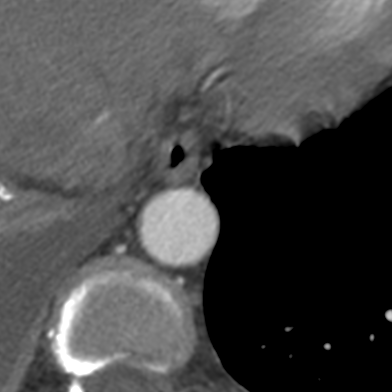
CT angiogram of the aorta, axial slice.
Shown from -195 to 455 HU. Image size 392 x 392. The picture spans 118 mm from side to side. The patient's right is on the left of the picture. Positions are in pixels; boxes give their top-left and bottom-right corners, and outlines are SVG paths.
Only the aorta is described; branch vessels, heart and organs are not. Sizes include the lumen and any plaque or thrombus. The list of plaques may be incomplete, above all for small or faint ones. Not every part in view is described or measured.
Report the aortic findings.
Aorta x1=143 y1=189 x2=215 y2=263: no aneurysm, dissection or stenosis, diameter about 22 mm.